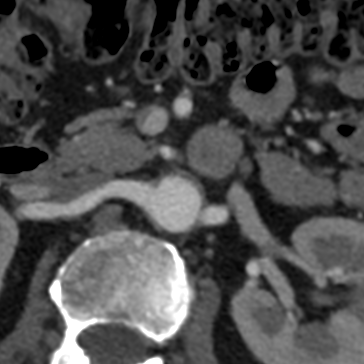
Axial CT angiogram image of the abdomen.
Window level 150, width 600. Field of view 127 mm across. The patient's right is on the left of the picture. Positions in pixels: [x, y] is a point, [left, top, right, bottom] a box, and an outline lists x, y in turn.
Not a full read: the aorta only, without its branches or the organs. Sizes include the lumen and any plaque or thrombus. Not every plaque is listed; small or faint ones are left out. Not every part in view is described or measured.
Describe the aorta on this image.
Abdominal aorta: [148, 171, 205, 229]
- finding: no aneurysm, dissection or stenosis
- size: measuring 21 by 20 mm
- lumen: [174, 204]
- non-calcified wall material: outline [172, 171, 193, 175, 201, 183, 205, 197, 200, 198, 196, 188, 182, 178, 169, 178, 168, 173], on the left anterior side, about 70 HU